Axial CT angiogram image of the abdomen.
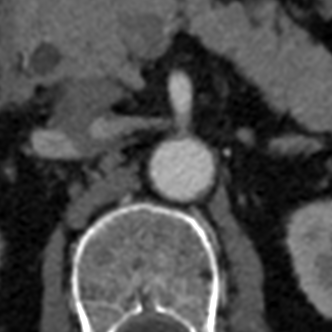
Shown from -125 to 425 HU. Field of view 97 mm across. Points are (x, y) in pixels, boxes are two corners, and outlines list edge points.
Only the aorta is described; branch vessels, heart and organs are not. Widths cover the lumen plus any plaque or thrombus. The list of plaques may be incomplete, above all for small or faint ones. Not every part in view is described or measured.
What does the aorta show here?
Abdominal aorta: (153, 143)-(210, 197)
- finding: not aneurysmal, dissected or narrowed
- size: diameter about 17 mm